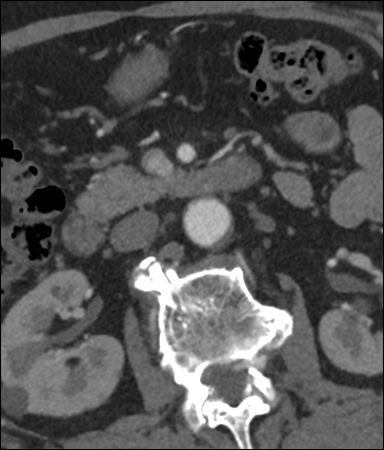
Transverse CT angiography image through the abdomen.
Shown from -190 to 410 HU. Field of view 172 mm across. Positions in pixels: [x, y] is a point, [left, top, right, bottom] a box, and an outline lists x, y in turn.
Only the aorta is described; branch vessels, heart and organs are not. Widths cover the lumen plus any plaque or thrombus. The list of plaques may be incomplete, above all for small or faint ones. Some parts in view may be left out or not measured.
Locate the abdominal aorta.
[186, 201, 233, 251].
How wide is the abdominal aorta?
24 x 20 mm.
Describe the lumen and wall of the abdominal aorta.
Patent lumen: outline [200, 201, 215, 201, 227, 212, 228, 224, 222, 234, 211, 243, 198, 242, 187, 229, 186, 215, 194, 203]. Non-calcified plaque or thrombus: outline [230, 223, 233, 223, 233, 227, 230, 228, 231, 235, 221, 249, 201, 251, 197, 247, 197, 243, 210, 245, 224, 234], along the left posterior wall, near 30 HU.
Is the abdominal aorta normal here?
Not aneurysmal, dissected or narrowed.